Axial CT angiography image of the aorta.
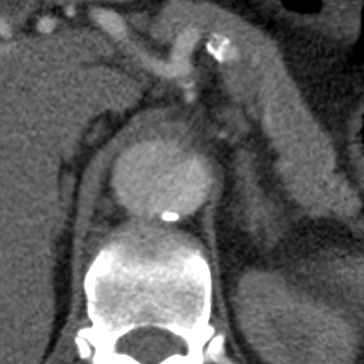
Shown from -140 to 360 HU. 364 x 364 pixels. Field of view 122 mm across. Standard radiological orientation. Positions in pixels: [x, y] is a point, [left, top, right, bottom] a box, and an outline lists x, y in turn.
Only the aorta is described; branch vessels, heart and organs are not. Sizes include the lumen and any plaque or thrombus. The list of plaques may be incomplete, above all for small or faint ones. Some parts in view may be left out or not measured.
FINDINGS
Aorta [114, 134, 208, 225]: dissection, with two lumens, measuring 32 by 30 mm. True lumen: [189, 180], on the left side. False lumen: outline [150, 134, 178, 138, 192, 148, 192, 153, 186, 161, 167, 168, 157, 198, 147, 210, 149, 218, 142, 221, 118, 199, 114, 170, 122, 152, 138, 138], along the right anterior wall, near 140 HU. Non-calcified wall material: [156, 220], on the posterior side. Wall calcification: [171, 216], along the posterior wall.
Impression:
Dissection of the aorta. Calcified plaque.